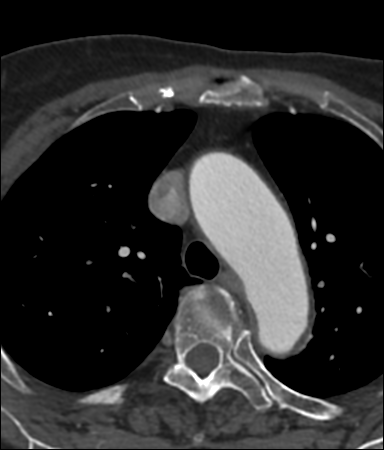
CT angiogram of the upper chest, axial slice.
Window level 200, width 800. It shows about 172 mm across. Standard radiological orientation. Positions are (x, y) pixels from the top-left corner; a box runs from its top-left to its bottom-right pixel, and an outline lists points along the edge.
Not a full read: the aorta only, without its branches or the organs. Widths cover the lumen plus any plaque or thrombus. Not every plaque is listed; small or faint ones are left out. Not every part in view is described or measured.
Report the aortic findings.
Aortic arch outline (210, 153) (224, 153) (245, 164) (275, 198) (293, 231) (305, 282) (306, 322) (303, 331) (287, 350) (274, 351) (261, 342) (257, 313) (248, 299) (245, 283) (204, 233) (195, 216) (191, 200) (192, 168) (203, 156): not aneurysmal, dissected or narrowed, cut lengthwise, about 34 mm wide.